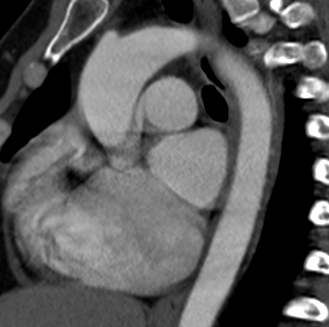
CT angiogram, oblique sagittal view along the aortic arch.
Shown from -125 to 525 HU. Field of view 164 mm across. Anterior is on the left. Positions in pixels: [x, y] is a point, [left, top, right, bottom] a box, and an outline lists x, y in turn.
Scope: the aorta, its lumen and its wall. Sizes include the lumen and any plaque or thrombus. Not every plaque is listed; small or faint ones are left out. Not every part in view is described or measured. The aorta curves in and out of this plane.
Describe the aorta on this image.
Aorta from the ascending part to the arch outline [146, 28, 177, 28, 201, 39, 191, 49, 163, 62, 143, 81, 136, 93, 124, 137, 110, 145, 102, 142, 85, 117, 79, 99, 81, 79, 89, 59, 107, 33, 112, 31, 118, 38, 125, 38]: normal, greatest width here about 29 mm.
Aorta from the descending thoracic part to the diaphragm outline [226, 55, 228, 60, 232, 58, 252, 73, 265, 94, 270, 114, 265, 171, 251, 232, 232, 282, 210, 325, 180, 326, 220, 222, 228, 212, 237, 175, 243, 116, 235, 83, 228, 73, 222, 71, 222, 57]: unremarkable, only partly in this plane.